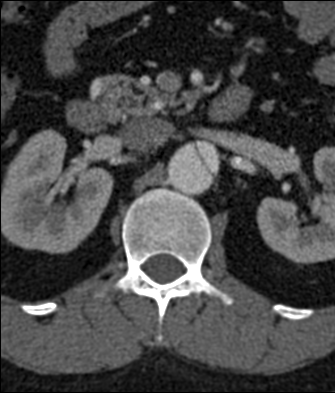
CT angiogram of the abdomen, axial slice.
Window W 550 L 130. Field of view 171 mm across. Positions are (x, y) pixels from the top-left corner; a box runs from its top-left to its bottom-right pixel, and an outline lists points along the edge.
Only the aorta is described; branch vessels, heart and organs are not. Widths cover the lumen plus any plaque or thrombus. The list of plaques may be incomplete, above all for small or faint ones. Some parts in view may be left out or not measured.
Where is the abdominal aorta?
(169, 141)-(218, 193).
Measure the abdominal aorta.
Measuring 28 by 23 mm.
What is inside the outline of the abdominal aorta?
True lumen: (208, 153), on the left anterior side. False lumen: outline (187, 144) (193, 146) (195, 154) (211, 177) (209, 185) (200, 192) (186, 193) (169, 181) (169, 164) (176, 153), on the right posterior side, about 200 HU.
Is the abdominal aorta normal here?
Dissected, with a true and a false lumen.